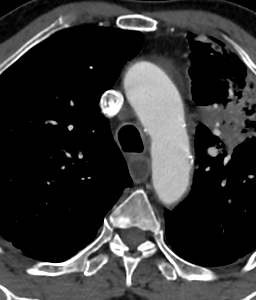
Transverse CT angiogram image through the upper chest.
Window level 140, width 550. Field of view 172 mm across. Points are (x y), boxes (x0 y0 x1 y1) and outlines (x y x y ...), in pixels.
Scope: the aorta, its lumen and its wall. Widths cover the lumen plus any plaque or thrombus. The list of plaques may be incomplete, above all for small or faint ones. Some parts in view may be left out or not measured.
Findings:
Aortic arch outline (138 62 151 63 168 77 178 92 183 118 186 121 188 149 192 153 188 183 181 195 170 203 164 202 159 197 153 185 152 139 128 100 124 87 128 70): not aneurysmal, dissected or narrowed, cut lengthwise, about 31 mm wide.
Summary:
No aneurysm, dissection or stenosis here.